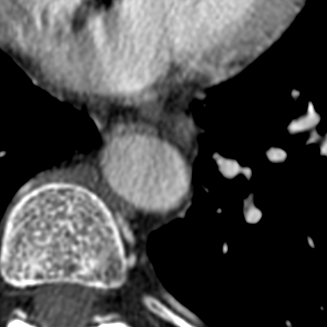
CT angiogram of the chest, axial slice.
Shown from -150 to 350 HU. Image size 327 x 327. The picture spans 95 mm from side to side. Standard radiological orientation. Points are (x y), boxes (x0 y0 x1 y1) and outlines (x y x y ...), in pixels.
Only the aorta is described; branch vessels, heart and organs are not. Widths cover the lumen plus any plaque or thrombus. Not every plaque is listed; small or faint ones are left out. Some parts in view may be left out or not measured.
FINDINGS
Descending aorta (105 136 187 209): single lumen, without aneurysm or stenosis, about 20 mm wide, cut at a slant. Contrast-filled lumen: about 170 HU.
IMPRESSION
No aneurysm, dissection or stenosis here.